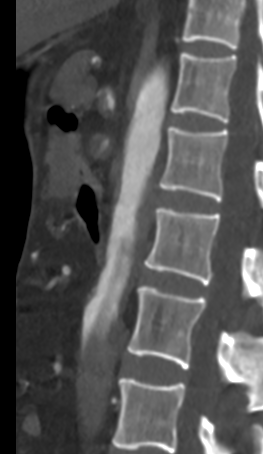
Sagittal CT angiogram reformat of the abdominal aorta.
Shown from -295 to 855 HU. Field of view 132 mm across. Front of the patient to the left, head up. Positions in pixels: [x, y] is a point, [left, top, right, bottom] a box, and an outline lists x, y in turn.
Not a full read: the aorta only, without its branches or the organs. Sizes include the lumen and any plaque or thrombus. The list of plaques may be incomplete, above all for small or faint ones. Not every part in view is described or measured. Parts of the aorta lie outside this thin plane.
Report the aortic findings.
Aorta from the diaphragm to the abdominal part outline [155, 69, 166, 73, 162, 163, 146, 241, 116, 327, 114, 373, 98, 423, 78, 409, 81, 327, 107, 261, 119, 195, 115, 178, 123, 171, 136, 97]: dissected, though this cut is not the best view of it, cut off-center by this plane. True lumen: outline [155, 69, 166, 73, 166, 101, 150, 173, 134, 183, 131, 244, 127, 247, 122, 242, 119, 249, 126, 254, 128, 266, 111, 301, 111, 316, 104, 322, 99, 314, 84, 338, 84, 312, 107, 261, 136, 97], near 490 HU. False lumen: [96, 364]; [117, 180].